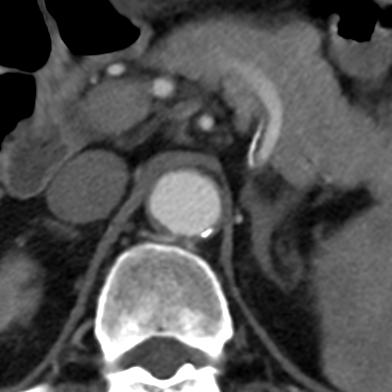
Axial CT angiogram image of the aorta.
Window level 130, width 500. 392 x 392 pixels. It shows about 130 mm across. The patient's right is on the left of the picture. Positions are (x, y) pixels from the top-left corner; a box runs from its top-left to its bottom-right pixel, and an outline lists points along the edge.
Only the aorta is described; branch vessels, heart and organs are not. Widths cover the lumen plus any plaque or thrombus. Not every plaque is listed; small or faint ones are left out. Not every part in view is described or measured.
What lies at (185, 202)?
Patent lumen of the aorta.
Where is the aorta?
Outline (171, 172) (189, 172) (205, 178) (216, 191) (218, 215) (205, 236) (175, 234) (152, 213) (150, 197) (156, 185).
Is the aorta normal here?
Single lumen, without aneurysm or stenosis.
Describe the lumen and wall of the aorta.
Patent lumen: near 240 HU. Calcified plaque: (205, 234), along the left posterior wall.
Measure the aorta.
Diameter about 22 mm.